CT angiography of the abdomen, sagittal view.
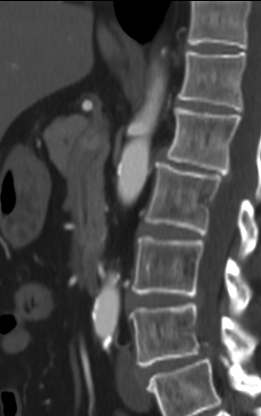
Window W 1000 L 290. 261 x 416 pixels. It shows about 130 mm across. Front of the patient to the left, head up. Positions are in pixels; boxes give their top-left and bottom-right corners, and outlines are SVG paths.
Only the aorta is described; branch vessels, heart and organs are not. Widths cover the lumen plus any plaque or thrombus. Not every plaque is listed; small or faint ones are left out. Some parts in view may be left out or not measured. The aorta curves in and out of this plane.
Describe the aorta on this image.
Abdominal aorta: outline M155 82H160L162 86L156 101L158 106L155 119L147 135V174L134 198L131 201H124L120 194L118 177L114 173V166L120 161L126 146L136 139L129 134V128L148 104Z
- finding: single lumen, without aneurysm or stenosis
- size: only partly in this plane
- calcified plaque: (x=119, y=171)
Abdominal aorta: x1=90 y1=275 x2=119 y2=344
- finding: no aneurysm, dissection or stenosis
- size: up to about 12 mm wide on this picture
- contrast-filled lumen: (x=107, y=313), near 440 HU
- calcified plaque: (x=94, y=315); (x=107, y=341)